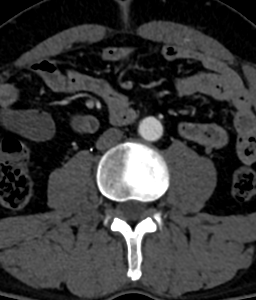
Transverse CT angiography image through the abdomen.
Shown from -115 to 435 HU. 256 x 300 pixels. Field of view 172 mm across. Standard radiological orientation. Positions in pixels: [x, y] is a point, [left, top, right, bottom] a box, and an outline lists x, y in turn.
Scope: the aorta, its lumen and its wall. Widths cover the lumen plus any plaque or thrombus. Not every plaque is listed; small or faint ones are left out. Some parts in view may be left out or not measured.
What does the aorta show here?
Abdominal aorta [139, 117, 161, 140]: single lumen, without aneurysm or stenosis, 16 x 15 mm.